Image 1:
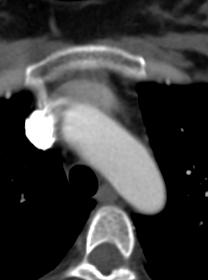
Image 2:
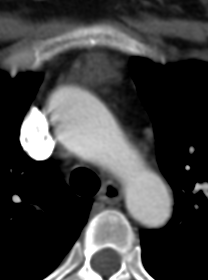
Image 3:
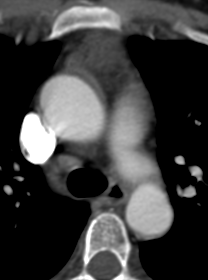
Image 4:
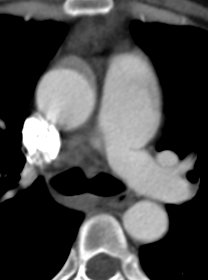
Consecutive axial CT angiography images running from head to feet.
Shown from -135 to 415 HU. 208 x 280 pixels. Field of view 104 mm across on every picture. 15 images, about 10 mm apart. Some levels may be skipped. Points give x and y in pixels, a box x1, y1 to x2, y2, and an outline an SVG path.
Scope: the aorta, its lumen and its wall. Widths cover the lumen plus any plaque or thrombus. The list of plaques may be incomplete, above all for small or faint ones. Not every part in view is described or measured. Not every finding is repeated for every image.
Image 4. Ascending aorta x1=37 y1=69 x2=94 y2=127: not aneurysmal, dissected or narrowed, 30 x 29 mm. Descending aorta x1=124 y1=202 x2=166 y2=239: normal, measuring 22 by 19 mm.
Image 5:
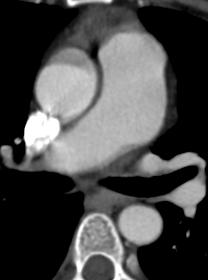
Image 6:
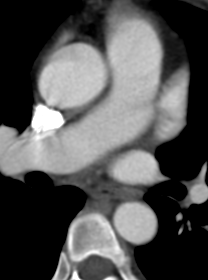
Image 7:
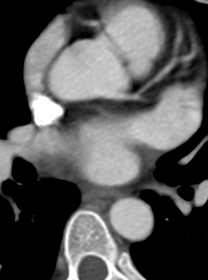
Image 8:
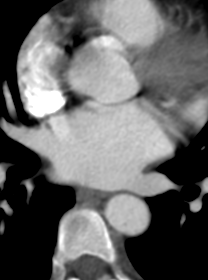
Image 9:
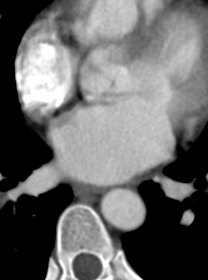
Image 8. Descending aorta x1=105 y1=195 x2=147 y2=233: normal, 22 x 19 mm.
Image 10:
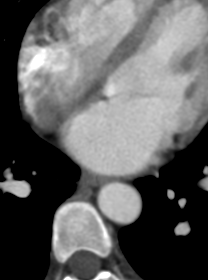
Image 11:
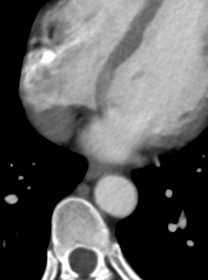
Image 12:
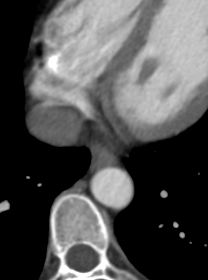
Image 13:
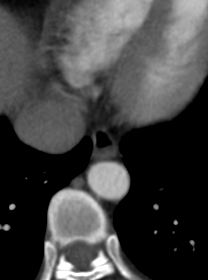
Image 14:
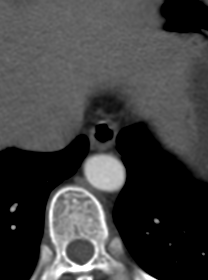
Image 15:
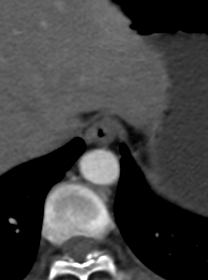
Image 14. Descending aorta x1=85 y1=156 x2=123 y2=190: unremarkable, 21 x 17 mm.
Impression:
No aneurysm, dissection or stenosis on these images.